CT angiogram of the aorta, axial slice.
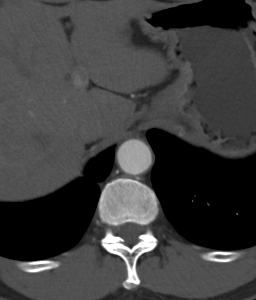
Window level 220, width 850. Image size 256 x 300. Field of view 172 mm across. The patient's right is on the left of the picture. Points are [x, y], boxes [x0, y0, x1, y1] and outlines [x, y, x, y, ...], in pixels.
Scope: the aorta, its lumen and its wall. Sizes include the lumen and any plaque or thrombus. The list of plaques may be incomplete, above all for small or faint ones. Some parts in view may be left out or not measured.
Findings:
Aorta outline [129, 141, 138, 141, 142, 143, 147, 148, 150, 155, 150, 161, 147, 166, 137, 173, 126, 171, 119, 162, 118, 152, 121, 147]: no aneurysm, dissection or stenosis, 22 x 22 mm.
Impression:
No aneurysm, dissection or stenosis here.